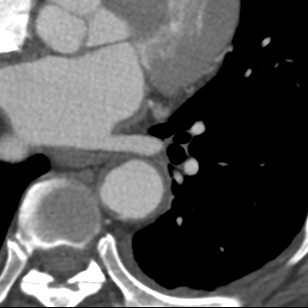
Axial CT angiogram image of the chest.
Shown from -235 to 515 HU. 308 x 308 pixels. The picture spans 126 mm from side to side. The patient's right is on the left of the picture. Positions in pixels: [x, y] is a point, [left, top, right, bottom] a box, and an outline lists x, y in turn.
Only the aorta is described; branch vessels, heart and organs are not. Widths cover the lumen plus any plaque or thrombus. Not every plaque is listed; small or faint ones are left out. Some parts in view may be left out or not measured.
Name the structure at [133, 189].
Lumen of the descending thoracic aorta.
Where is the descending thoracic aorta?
[100, 159, 168, 222].
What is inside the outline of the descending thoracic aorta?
Lumen: [133, 189], taking 75% of the vessel's area. Wall thickening: [164, 199], along the left wall, about 40 HU.
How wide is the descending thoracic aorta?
28 x 26 mm.
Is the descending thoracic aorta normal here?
Non-enhancing wall thickening beside the lumen.